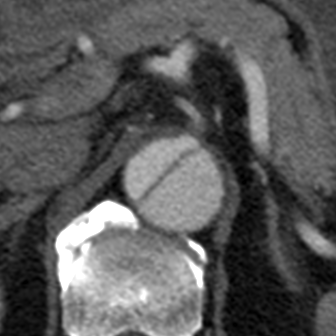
Axial CT angiography image of the aorta.
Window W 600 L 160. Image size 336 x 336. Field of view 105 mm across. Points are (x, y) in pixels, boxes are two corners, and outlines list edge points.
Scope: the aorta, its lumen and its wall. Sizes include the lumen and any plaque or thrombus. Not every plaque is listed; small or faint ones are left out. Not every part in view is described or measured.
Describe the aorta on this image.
Aorta (124, 136)-(220, 229): dissection, with two lumens, about 30 mm across. True lumen: (148, 166), along the right anterior wall, about 260 HU. False lumen: outline (199, 149) (209, 154) (217, 170) (215, 175) (220, 178) (217, 199) (220, 205) (202, 225) (197, 223) (189, 229) (157, 225) (139, 206) (169, 173) (180, 167) (181, 160), on the left posterior side, about 230 HU.